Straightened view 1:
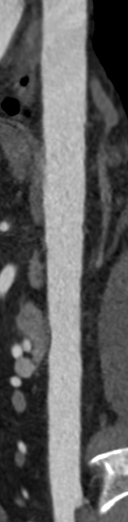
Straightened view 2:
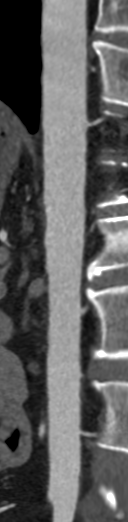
Straightened (curved planar) CT angiography reformats of the aorta in two planes at right angles.
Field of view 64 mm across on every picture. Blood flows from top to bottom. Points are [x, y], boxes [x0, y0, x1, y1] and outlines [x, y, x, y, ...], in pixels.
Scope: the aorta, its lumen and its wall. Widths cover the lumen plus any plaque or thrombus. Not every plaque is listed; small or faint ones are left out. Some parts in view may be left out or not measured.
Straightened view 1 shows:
[{"segment": "aorta from the descending thoracic part to the abdominal part", "location": "[41, 0, 86, 521]", "finding": "single lumen, without aneurysm or stenosis", "size": "greatest width here about 22 mm"}]
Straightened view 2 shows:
[{"segment": "aorta from the descending thoracic part to the abdominal part", "location": "[42, 0, 87, 521]", "finding": "no aneurysm, dissection or stenosis", "size": "greatest width here about 21 mm"}]
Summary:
No aneurysm, dissection or stenosis here.